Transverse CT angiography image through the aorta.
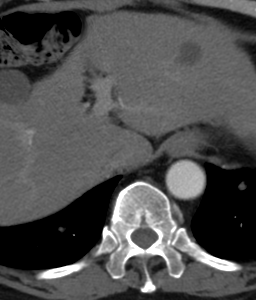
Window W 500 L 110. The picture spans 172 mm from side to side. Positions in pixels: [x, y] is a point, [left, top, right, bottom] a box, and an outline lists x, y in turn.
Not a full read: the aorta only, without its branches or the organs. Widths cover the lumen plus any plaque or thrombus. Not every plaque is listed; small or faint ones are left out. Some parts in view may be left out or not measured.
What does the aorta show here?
[{"segment": "aorta", "location": "[168, 162, 203, 197]", "finding": "no aneurysm, dissection or stenosis", "size": "measuring 24 by 24 mm"}]